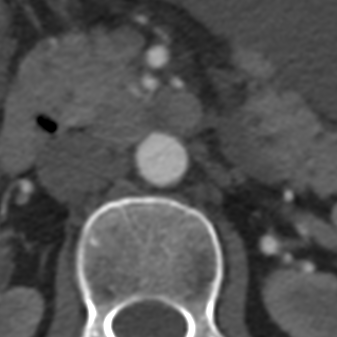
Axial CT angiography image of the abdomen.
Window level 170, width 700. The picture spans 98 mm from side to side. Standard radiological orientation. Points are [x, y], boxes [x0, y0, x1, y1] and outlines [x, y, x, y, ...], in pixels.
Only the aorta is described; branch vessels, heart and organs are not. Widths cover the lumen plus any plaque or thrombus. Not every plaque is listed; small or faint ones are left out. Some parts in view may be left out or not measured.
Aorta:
Abdominal aorta [137, 133, 185, 182]: unremarkable, measuring 15 by 14 mm.
Conclusion:
Normal aorta here.